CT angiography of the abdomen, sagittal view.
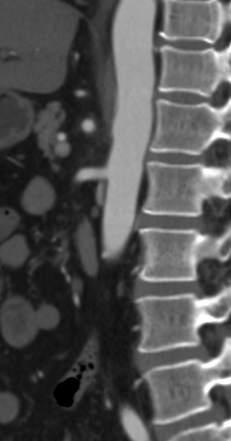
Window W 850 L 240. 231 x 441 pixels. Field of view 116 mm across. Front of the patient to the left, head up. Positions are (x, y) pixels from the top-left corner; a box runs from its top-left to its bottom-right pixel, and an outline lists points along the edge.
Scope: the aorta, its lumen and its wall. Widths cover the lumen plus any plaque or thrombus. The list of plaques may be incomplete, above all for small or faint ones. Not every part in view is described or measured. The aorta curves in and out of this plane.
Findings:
Aorta from the descending thoracic part to the abdominal part (104, 0)-(155, 254): single lumen, without aneurysm or stenosis, up to about 19 mm wide on this picture.
Summary:
No aneurysm, dissection or stenosis here.